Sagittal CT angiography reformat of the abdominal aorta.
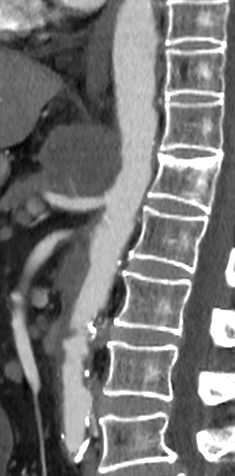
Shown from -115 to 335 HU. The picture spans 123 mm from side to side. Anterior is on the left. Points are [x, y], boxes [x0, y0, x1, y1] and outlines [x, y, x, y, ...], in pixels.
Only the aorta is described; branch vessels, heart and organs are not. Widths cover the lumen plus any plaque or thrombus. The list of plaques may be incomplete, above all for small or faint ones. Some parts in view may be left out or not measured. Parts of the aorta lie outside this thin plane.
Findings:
Aorta from the descending thoracic part to the abdominal part outline [115, 0, 159, 0, 161, 92, 151, 103, 156, 126, 150, 175, 96, 313, 101, 321, 94, 341, 87, 342, 81, 360, 89, 371, 81, 383, 91, 395, 92, 412, 82, 437, 64, 418, 62, 367, 107, 189, 122, 169, 117, 98, 110, 92, 108, 70]: not aneurysmal, dissected or narrowed, up to about 27 mm wide on this picture. Non-calcified wall material: outline [110, 66, 114, 69, 114, 92, 110, 91, 110, 72, 108, 70]; outline [156, 4, 160, 7, 158, 25, 154, 22, 153, 17, 153, 7]; outline [157, 45, 160, 46, 161, 55, 160, 92, 155, 91, 154, 64, 156, 60, 154, 58]. Wall calcification: [86, 373]; [86, 420]; [92, 329]; [119, 262].
Conclusion:
No aneurysm, dissection or stenosis here. Atherosclerosis, with calcified plaque and non-calcified plaque or thrombus.